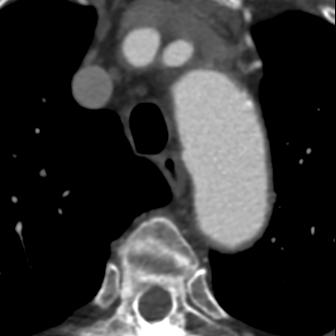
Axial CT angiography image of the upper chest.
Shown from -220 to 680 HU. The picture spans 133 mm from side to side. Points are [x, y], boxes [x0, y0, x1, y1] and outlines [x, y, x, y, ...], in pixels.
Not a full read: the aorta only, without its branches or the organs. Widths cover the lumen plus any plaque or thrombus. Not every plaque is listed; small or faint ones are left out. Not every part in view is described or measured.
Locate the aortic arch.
Outline [204, 68, 213, 68, 236, 86, 245, 86, 249, 90, 264, 141, 267, 210, 257, 232, 235, 246, 218, 243, 199, 227, 194, 205, 194, 181, 182, 159, 182, 142, 175, 119, 174, 85, 189, 71].
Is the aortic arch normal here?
Single lumen, without aneurysm or stenosis.
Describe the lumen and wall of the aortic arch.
Contrast-filled lumen: about 420 HU.
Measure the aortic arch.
Seen along its length, about 32 mm in width.